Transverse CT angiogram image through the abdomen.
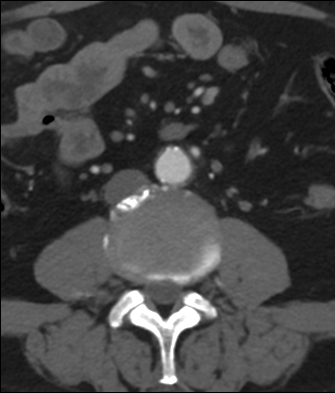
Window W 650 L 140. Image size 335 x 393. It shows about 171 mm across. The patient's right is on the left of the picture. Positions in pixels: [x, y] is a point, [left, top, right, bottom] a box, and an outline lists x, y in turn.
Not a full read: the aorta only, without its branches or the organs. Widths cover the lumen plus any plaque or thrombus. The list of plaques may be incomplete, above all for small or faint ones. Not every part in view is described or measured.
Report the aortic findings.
Abdominal aorta [156, 148, 189, 182]: no aneurysm, dissection or stenosis, diameter about 18 mm. Calcified plaque: [176, 149], along the anterior wall.